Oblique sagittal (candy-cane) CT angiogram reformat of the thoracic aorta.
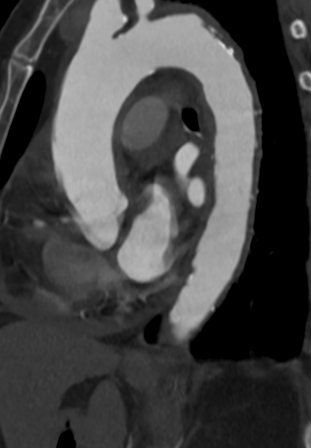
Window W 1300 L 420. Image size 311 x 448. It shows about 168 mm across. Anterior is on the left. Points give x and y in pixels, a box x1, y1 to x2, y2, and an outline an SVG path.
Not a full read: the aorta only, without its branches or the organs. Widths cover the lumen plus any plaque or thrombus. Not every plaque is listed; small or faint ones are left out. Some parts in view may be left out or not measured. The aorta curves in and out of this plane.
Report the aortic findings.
Aorta from the ascending part to the descending thoracic part x1=52 y1=3 x2=261 y2=360: borderline in width in the ascending part, below aneurysm size; no dissection or stenosis, up to about 38 mm wide on this picture. Non-calcified wall material: outline M162 319L174 325V334L179 339L187 335L190 338L184 340L182 344H177L176 347L180 349V354L173 355L168 360L161 356L164 346L158 338L160 336L158 334L162 330L160 329Z; outline M164 3L194 5L202 9L213 20V27L210 30L205 28L202 19L192 12H175L173 15L158 17L151 21L149 18L155 16L156 10Z; outline M193 77L202 84L204 98L215 119V150L211 156L215 160L212 173L215 176L214 192L209 189L212 174L205 164L209 156L205 105L193 89Z. Wall calcification: (x=230, y=53).